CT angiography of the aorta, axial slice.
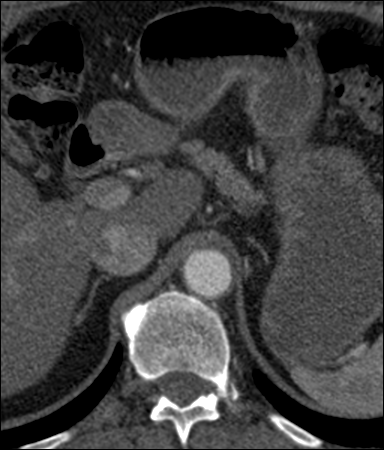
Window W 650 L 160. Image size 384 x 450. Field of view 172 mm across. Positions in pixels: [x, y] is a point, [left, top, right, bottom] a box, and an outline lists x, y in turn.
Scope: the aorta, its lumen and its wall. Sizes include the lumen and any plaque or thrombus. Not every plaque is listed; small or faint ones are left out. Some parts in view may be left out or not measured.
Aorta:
Aorta [185, 251, 230, 296]: no aneurysm, dissection or stenosis, measuring 22 by 20 mm.
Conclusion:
No aneurysm, dissection or stenosis here.